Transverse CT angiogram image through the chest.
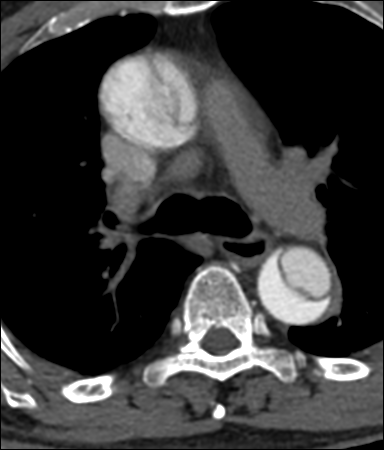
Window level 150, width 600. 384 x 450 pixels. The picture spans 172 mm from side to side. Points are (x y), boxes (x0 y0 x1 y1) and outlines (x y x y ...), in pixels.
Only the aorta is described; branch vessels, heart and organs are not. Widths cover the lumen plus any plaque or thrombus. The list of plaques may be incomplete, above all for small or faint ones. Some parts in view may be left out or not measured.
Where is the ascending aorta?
Outline (157 47 177 48 191 60 195 75 203 87 203 105 194 120 194 134 190 138 177 146 141 150 116 136 102 107 102 83 105 75 118 62 142 56).
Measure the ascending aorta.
Diameter about 46 mm.
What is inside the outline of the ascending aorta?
True lumen: outline (156 54 167 57 186 74 196 106 191 122 180 119 171 110 168 104 167 83 152 64), on the left anterior side. False lumen: outline (138 56 143 56 165 82 167 104 176 116 174 123 177 125 179 120 182 120 194 126 194 134 177 146 155 147 153 150 144 147 137 149 113 128 105 114 101 101 105 75 118 62), along the right posterior wall, near 310 HU. Non-calcified wall material: outline (157 47 177 48 191 60 195 75 203 87 203 105 200 111 197 111 194 89 186 72 163 54 156 53 151 60 145 57 145 54), along the left anterior wall.
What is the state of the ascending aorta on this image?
Dissection, with two lumens.
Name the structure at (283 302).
False lumen of the descending thoracic aorta.
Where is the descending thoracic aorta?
Outline (291 242 307 242 322 248 330 255 330 262 341 279 341 291 330 313 306 326 291 326 276 320 263 307 257 292 258 272 267 255 279 246).
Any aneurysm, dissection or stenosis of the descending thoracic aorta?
Dissection, with two lumens.
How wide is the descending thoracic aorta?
About 38 mm across.
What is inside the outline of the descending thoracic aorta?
True lumen: (305 270), on the left anterior side. False lumen: outline (275 252 279 253 276 265 281 272 280 278 290 288 310 302 324 297 329 299 327 308 320 317 308 323 285 323 270 314 263 305 258 294 258 276 261 266), on the right posterior side, near 370 HU. Non-calcified wall material: (335 288), along the left wall.
Stanford type A dissection, since it involves the ascending aorta.